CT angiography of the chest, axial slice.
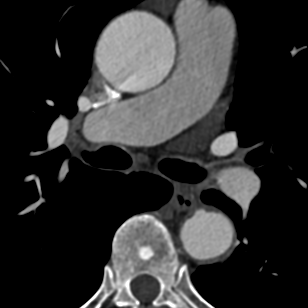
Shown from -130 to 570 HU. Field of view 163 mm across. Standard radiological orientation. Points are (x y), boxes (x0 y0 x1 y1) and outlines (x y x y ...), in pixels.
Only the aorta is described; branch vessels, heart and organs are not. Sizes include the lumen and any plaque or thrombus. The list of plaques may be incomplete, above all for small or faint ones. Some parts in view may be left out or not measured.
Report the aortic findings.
Ascending aorta: (96 12 174 91)
- finding: mild dilatation
- size: 44 x 40 mm
Descending thoracic aorta: (181 205 232 259)
- finding: not aneurysmal, dissected or narrowed
- size: diameter about 28 mm
- non-calcified wall material: (207 208), along the anterior wall